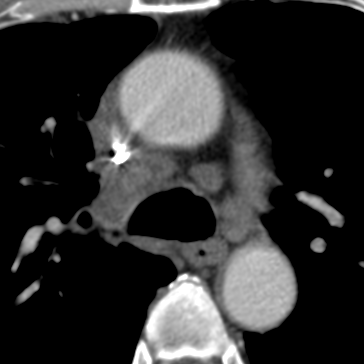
Transverse CT angiogram image through the chest.
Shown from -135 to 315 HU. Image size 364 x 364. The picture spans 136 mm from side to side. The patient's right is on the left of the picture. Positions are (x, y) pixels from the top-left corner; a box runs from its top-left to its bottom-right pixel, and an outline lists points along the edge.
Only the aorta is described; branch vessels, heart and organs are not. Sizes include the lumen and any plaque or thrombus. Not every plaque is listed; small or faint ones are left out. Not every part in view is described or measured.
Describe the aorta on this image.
Ascending aorta outline (159, 53) (184, 54) (200, 62) (216, 82) (219, 92) (216, 126) (196, 143) (156, 143) (147, 140) (129, 125) (122, 113) (120, 89) (123, 78) (141, 60): borderline in width, below aneurysm size; no dissection or stenosis, measuring 38 by 34 mm.
Descending aorta outline (246, 246) (273, 248) (293, 277) (293, 299) (289, 308) (280, 323) (269, 330) (251, 330) (231, 321) (218, 297) (217, 277) (222, 261) (231, 252): wider than usual, measuring 32 by 29 mm. Patent lumen: near 180 HU. Non-calcified wall material: (221, 276), on the right side.